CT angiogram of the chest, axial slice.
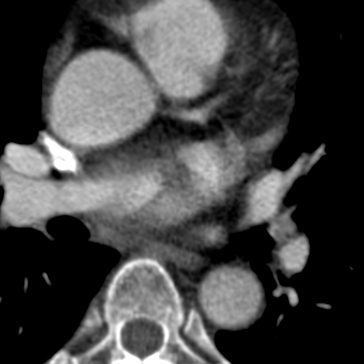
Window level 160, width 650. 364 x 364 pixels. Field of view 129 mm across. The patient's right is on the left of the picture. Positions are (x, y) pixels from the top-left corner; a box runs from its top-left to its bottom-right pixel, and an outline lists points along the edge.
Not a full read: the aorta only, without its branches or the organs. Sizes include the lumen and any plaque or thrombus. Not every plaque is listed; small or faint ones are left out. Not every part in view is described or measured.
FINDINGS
Ascending aorta (52, 51)-(153, 146): single lumen, without dissection or stenosis; this cut does not show the true width, short axis about 32 mm (oblique cut).
Descending thoracic aorta (203, 270)-(258, 324): no aneurysm, dissection or stenosis, measuring 20 by 20 mm. Lumen: about 220 HU.
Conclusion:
No dissection or stenosis here.